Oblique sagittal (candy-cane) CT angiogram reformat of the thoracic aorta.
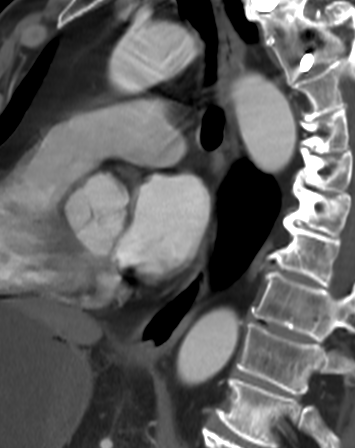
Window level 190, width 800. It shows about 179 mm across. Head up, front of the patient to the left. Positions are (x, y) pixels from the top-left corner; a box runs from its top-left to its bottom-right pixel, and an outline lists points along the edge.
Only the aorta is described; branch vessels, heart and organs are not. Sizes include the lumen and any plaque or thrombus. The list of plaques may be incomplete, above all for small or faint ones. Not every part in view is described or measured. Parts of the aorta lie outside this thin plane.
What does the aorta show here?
Aortic arch outline (159, 21) (184, 29) (194, 39) (196, 53) (183, 68) (165, 80) (153, 82) (137, 92) (121, 90) (110, 76) (110, 60) (114, 49) (131, 26) (154, 24): no aneurysm, dissection or stenosis, greatest width here about 29 mm.
Descending aorta outline (248, 74) (249, 76) (259, 75) (265, 81) (273, 83) (286, 99) (293, 116) (295, 130) (293, 151) (285, 164) (273, 171) (262, 169) (249, 152) (235, 111) (235, 103) (231, 95) (234, 84) (237, 79): single lumen, without aneurysm or stenosis, up to about 27 mm wide on this picture.
Descending aorta outline (221, 309) (233, 313) (239, 322) (234, 348) (218, 370) (207, 378) (194, 383) (191, 380) (189, 382) (179, 372) (179, 354) (185, 337) (203, 317): not aneurysmal, dissected or narrowed, up to about 23 mm wide on this picture.